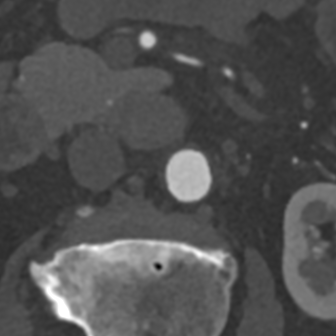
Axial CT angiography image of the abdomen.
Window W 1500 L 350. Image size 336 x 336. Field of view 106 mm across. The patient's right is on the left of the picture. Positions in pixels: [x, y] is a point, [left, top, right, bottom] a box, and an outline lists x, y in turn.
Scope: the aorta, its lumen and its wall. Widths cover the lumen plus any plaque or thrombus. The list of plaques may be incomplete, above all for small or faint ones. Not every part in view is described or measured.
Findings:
Abdominal aorta [166, 149, 209, 201]: no aneurysm, dissection or stenosis, short axis about 14 mm (oblique cut).
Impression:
No aneurysm, dissection or stenosis here.